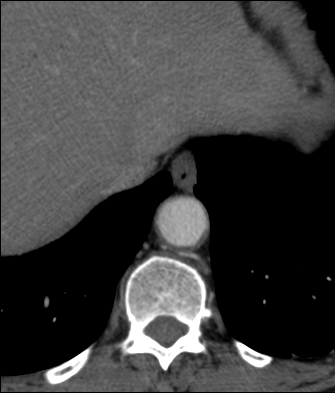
Transverse CT angiography image through the aorta.
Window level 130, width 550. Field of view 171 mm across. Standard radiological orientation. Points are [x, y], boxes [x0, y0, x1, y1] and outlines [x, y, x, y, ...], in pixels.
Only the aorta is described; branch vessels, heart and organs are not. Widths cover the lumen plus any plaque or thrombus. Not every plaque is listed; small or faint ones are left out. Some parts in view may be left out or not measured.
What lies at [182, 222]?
Patent lumen of the aorta.
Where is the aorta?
[157, 198, 207, 251].
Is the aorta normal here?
No aneurysm, dissection or stenosis.
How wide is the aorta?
Measuring 28 by 26 mm.
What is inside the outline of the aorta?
Patent lumen: about 210 HU. Non-calcified plaque or thrombus: outline [204, 230, 207, 231, 205, 238, 196, 247, 187, 251, 177, 251, 168, 247, 159, 236, 161, 234, 166, 241, 173, 245, 190, 246, 197, 242], along the posterior wall.